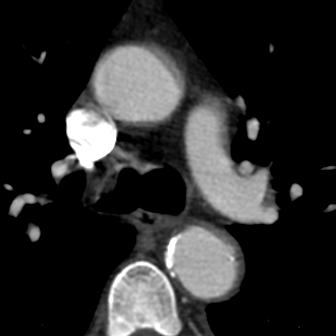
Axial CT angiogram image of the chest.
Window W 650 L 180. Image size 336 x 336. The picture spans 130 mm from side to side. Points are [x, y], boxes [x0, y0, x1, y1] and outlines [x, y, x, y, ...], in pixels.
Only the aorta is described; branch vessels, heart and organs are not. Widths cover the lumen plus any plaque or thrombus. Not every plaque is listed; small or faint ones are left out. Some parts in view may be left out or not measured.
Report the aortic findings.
[{"segment": "ascending aorta", "location": "outline [120, 47, 142, 47, 177, 80, 179, 98, 166, 116, 154, 121, 127, 121, 109, 114, 98, 101, 95, 93, 97, 66]", "finding": "not aneurysmal, dissected or narrowed", "size": "34 x 28 mm", "lumen": "near 300 HU"},
{"segment": "descending aorta", "location": "outline [190, 221, 211, 222, 240, 246, 243, 273, 238, 289, 231, 296, 224, 299, 196, 296, 180, 282, 173, 280, 166, 271, 166, 245]", "finding": "non-enhancing thickening of the wall", "size": "measuring 33 by 27 mm", "lumen": "outline [192, 226, 212, 233, 225, 245, 233, 247, 233, 258, 229, 261, 236, 263, 234, 279, 231, 287, 218, 296, 196, 296, 172, 272, 176, 247, 183, 240, 181, 232], 70% of the cross-section, near 290 HU", "wall thickening": "[238, 252], along the left wall", "wall calcification": "[171, 246], on the right side"}]